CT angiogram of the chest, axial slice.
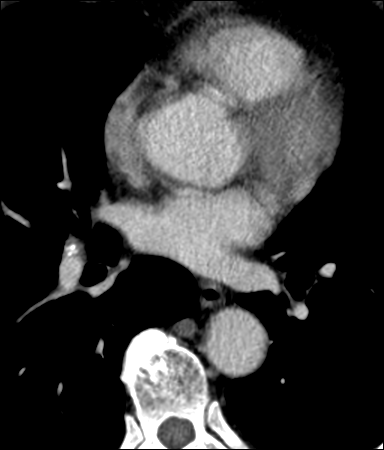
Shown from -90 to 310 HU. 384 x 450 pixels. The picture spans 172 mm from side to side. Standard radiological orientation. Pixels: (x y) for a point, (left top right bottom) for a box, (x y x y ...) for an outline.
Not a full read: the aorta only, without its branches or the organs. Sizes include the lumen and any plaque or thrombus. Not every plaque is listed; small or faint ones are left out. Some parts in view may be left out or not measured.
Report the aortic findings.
Descending aorta (206 309 264 374): not aneurysmal, dissected or narrowed, diameter about 28 mm.